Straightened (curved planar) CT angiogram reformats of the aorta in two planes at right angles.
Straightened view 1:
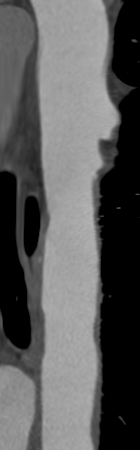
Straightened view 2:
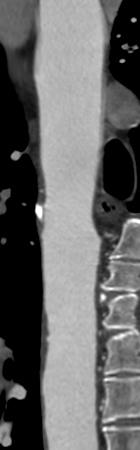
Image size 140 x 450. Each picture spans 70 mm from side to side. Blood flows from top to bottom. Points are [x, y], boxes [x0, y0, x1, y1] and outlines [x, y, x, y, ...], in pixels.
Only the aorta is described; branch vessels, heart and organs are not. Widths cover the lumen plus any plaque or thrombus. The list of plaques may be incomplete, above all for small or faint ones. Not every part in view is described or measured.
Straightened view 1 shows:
Aorta from the ascending part to the descending thoracic part [32, 0, 115, 449]: not aneurysmal, dissected or narrowed, up to about 34 mm wide on this picture. Non-calcified wall material: [43, 345]; outline [94, 392, 98, 395, 95, 415, 97, 418, 94, 423, 96, 439, 91, 441, 89, 419]; [94, 326].
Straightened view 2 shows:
Aorta from the ascending part to the descending thoracic part [36, 0, 102, 449]: not aneurysmal, dissected or narrowed, greatest width here about 32 mm. Non-calcified wall material: [46, 347]. Calcified plaque: [39, 211].
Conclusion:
No aneurysm, dissection or stenosis here. Atherosclerosis, with calcified plaque and non-calcified plaque or thrombus.